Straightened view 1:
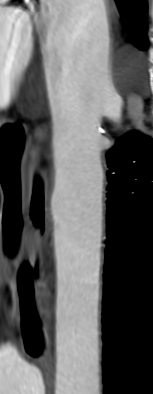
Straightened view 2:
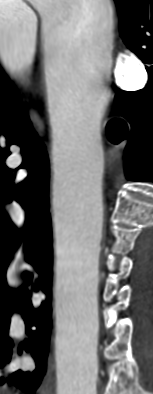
CT angiography: the aorta straightened along its center line, two perpendicular views.
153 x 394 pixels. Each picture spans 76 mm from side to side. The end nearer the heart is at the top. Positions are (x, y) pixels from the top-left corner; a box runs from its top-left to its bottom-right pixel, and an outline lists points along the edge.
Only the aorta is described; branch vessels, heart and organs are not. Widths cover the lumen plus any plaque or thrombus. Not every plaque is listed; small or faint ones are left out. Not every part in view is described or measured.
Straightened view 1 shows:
Aorta from the ascending part to the descending thoracic part (37, 0)-(113, 393): single lumen, without aneurysm or stenosis, up to about 31 mm wide on this picture. Non-calcified plaque or thrombus: (100, 302), about 60 HU.
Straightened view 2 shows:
Aorta from the ascending part to the descending thoracic part (32, 0)-(112, 393): no aneurysm, dissection or stenosis, greatest width here about 34 mm. Non-calcified plaque or thrombus: (53, 325); (54, 270).
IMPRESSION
No aneurysm, dissection or stenosis here. Atherosclerosis, with non-calcified plaque or thrombus.